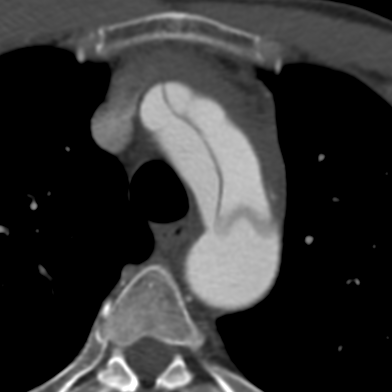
Transverse CT angiography image through the upper chest.
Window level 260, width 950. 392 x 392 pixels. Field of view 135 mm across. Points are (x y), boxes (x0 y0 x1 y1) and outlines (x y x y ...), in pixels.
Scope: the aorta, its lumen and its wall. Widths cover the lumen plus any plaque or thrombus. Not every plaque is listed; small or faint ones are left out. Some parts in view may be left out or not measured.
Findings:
Aortic arch (147 83 287 308): dissection, with two lumens, seen along its length, about 32 mm in width. True lumen: (237 167), near 490 HU. False lumen: outline (175 120 191 124 205 138 215 162 220 200 215 208 217 226 224 229 238 215 245 213 261 229 277 229 279 249 275 274 269 286 243 306 224 308 208 304 186 280 186 257 206 226 192 188 155 136 161 126), about 470 HU. Non-calcified wall material: (270 165).
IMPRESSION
Dissection of the aortic arch.